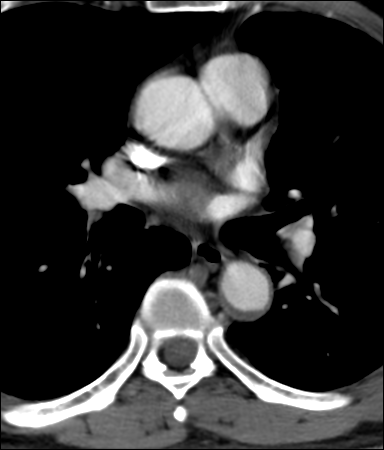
CT angiography of the chest, axial slice.
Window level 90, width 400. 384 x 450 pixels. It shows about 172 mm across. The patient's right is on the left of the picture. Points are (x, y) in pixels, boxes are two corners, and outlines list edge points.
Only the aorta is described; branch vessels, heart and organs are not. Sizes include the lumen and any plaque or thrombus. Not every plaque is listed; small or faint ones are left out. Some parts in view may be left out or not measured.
Aorta:
Ascending aorta outline (167, 75) (181, 77) (196, 86) (212, 110) (212, 131) (207, 140) (191, 152) (170, 152) (160, 147) (144, 134) (138, 119) (138, 98) (143, 88) (150, 81): no dissection or stenosis seen; the true width is hard to judge on this cut, about 32 mm wide, cut at a slant.
Descending thoracic aorta outline (232, 263) (259, 266) (272, 281) (272, 300) (269, 309) (255, 320) (234, 317) (222, 306) (219, 279) (222, 269): no aneurysm, dissection or stenosis, about 26 mm across. Patent lumen: outline (232, 263) (248, 264) (266, 279) (267, 299) (261, 308) (241, 309) (234, 306) (225, 296) (222, 282) (227, 267), near 180 HU. Non-calcified wall material: outline (219, 291) (224, 293) (235, 308) (242, 311) (261, 309) (266, 304) (269, 304) (269, 309) (255, 320) (242, 320) (231, 315) (222, 306), along the posterior wall, near 30 HU.
IMPRESSION
No dissection or stenosis here. Atherosclerosis, with non-calcified plaque or thrombus.